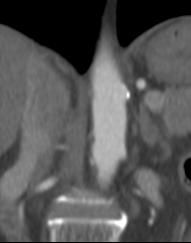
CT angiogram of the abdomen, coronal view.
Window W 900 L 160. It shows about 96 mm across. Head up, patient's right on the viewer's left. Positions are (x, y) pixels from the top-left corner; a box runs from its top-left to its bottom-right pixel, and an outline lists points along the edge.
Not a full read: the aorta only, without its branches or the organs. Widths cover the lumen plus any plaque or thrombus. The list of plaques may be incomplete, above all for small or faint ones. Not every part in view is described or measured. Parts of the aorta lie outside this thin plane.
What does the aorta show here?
Aorta from the diaphragm to the abdominal part: (91, 56)-(128, 182)
- finding: not aneurysmal, dissected or narrowed
- size: up to about 16 mm wide on this picture
- non-calcified plaque or thrombus: (95, 171)
- wall calcification: (127, 94)